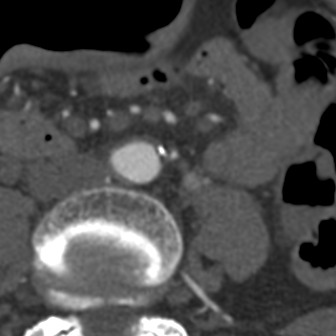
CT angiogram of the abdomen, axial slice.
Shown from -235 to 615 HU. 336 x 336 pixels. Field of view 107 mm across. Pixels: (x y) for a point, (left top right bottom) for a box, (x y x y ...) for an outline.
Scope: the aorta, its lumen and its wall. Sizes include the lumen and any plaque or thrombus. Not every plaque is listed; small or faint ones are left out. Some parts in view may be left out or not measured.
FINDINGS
Abdominal aorta outline (133 141 145 141 164 150 160 170 152 180 134 182 113 170 111 154): single lumen, without aneurysm or stenosis, short axis about 13 mm (oblique cut). Wall calcification: (161 150), on the left side.
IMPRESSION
No aneurysm, dissection or stenosis here. Atherosclerosis, with calcified plaque.